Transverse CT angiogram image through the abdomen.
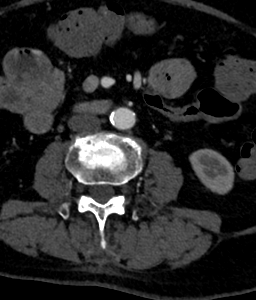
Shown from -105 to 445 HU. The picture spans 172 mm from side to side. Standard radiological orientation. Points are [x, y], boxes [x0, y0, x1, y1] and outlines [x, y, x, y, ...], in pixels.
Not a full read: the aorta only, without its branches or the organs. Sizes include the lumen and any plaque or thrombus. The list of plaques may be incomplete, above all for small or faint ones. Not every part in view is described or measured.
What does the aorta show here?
Abdominal aorta [110, 108, 135, 129]: no aneurysm, dissection or stenosis, measuring 18 by 15 mm. Lumen: near 270 HU. Wall calcification: [111, 119], along the right wall; [133, 114], on the left side.